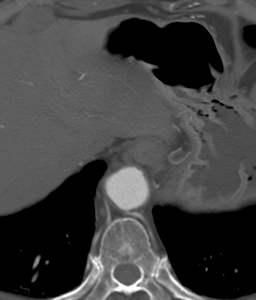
Axial CT angiography image of the chest.
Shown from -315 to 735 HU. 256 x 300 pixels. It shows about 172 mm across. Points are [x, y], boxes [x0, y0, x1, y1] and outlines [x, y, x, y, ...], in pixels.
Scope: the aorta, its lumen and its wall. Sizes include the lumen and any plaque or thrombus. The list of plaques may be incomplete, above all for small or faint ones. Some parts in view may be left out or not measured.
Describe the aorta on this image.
Descending aorta: outline [129, 166, 134, 166, 142, 172, 147, 183, 148, 195, 142, 204, 124, 210, 119, 208, 107, 194, 105, 181, 109, 176, 120, 169]
- finding: not aneurysmal, dissected or narrowed
- size: diameter about 29 mm